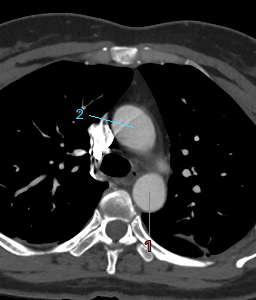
Axial CT angiogram image of the chest.
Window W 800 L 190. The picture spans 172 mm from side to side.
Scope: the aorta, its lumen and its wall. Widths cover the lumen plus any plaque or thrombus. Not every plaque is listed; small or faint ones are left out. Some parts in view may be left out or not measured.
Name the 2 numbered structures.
1. Patent lumen of the descending aorta.
2. Patent lumen of the ascending aorta.
No aneurysm, dissection or stenosis here.